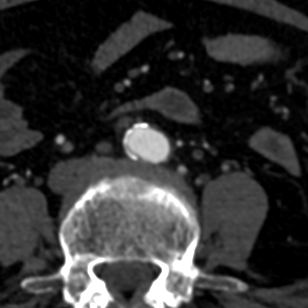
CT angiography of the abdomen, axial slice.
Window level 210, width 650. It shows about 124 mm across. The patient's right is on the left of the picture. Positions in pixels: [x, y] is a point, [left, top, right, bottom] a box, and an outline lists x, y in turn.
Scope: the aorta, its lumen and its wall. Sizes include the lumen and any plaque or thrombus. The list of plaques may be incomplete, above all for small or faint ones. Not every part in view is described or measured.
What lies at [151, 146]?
Contrast-filled lumen of the abdominal aorta.
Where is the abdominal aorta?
Outline [135, 124, 147, 124, 167, 140, 167, 154, 162, 161, 132, 161, 128, 157, 123, 140].
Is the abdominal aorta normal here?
Not aneurysmal, dissected or narrowed.
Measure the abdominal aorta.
About 15 mm wide, cut at a slant.
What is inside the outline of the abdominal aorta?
Contrast-filled lumen: outline [152, 129, 167, 140, 167, 154, 162, 161, 147, 161, 128, 149, 128, 139, 136, 131, 140, 134, 142, 130, 150, 132].